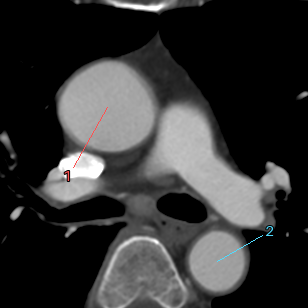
CT angiography of the chest, axial slice.
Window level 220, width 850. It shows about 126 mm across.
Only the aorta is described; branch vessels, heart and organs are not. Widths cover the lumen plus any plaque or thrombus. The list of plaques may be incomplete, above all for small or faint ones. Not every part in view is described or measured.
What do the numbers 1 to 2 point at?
1. Lumen of the ascending aorta.
2. Lumen of the descending thoracic aorta.
Borderline calibre of the ascending aorta.